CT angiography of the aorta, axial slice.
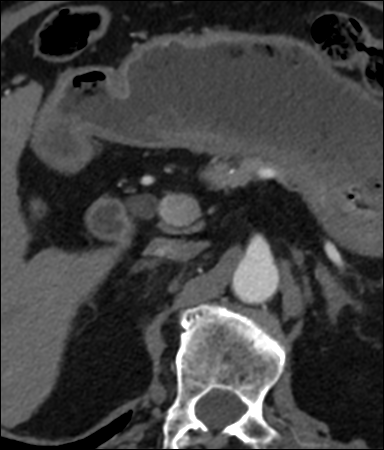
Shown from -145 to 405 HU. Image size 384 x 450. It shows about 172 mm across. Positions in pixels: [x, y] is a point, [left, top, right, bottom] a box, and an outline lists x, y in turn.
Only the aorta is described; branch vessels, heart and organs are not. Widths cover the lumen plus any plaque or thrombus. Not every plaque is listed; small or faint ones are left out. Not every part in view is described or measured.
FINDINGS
Aorta [233, 252, 278, 303]: single lumen, without aneurysm or stenosis, measuring 24 by 20 mm.
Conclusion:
No aneurysm, dissection or stenosis here.